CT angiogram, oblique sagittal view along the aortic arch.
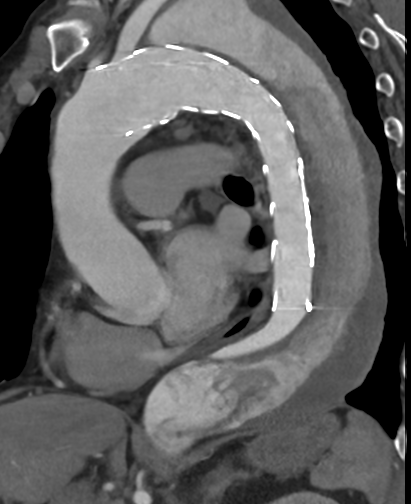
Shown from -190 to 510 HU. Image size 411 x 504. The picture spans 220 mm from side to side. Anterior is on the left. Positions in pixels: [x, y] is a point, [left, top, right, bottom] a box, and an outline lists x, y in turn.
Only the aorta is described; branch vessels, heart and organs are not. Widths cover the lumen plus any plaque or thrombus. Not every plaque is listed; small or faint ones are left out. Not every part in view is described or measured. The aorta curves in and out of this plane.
Aorta:
Aorta from the ascending part to the arch outline [122, 44, 137, 44, 145, 49, 167, 120, 153, 125, 116, 160, 110, 176, 108, 203, 116, 219, 162, 272, 163, 282, 85, 281, 67, 256, 60, 239, 54, 205, 52, 161, 60, 110, 78, 91, 89, 64, 113, 57]: dilated in the arch, up to about 44 mm wide on this picture. Bright stent struts ring the lumen.
Aorta from the arch to the descending thoracic part [138, 0, 387, 453]: dissected and aneurysmal, greatest width here about 63 mm. True lumen: [215, 82]. False lumen: outline [189, 362, 191, 426, 173, 433, 170, 430, 166, 436, 169, 440, 187, 436, 191, 441, 169, 452, 164, 449, 166, 441, 157, 446, 152, 440, 158, 438, 157, 433, 149, 435, 145, 429, 145, 407, 158, 383]; [230, 30]; [287, 375]. Non-calcified wall material: outline [256, 368, 270, 370, 277, 383, 269, 388, 265, 399, 253, 402, 238, 420, 234, 418, 225, 425, 224, 431, 203, 436, 168, 435, 169, 432, 173, 434, 179, 430, 211, 426, 225, 418, 238, 398, 234, 389, 227, 388, 235, 377, 233, 370, 245, 372]; outline [312, 309, 333, 312, 327, 320, 321, 319, 325, 325, 317, 331, 320, 336, 309, 342, 306, 348, 300, 347, 296, 351, 304, 355, 288, 351, 282, 354, 283, 360, 275, 355, 250, 364, 227, 360, 271, 346, 292, 331]; [330, 289]. Bright stent struts ring the lumen.
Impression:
Dilatation of the aortic arch. Aneurysm with dissection of the aortic arch and descending thoracic aorta. Stanford type B dissection, since the ascending aorta is not involved.